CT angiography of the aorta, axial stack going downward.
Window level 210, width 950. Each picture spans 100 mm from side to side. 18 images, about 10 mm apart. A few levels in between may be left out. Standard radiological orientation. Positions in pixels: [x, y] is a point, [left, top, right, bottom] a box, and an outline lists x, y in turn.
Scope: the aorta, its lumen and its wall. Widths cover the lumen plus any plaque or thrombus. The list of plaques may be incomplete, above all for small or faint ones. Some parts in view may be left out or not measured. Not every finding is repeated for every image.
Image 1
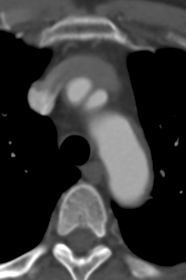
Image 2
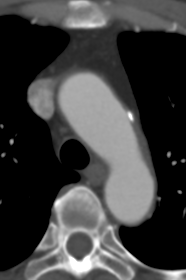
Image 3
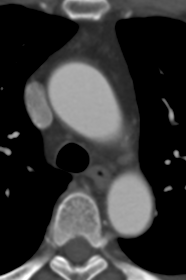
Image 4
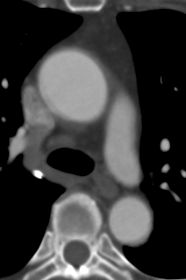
Image 4. Ascending aorta [40, 51, 106, 120]: single lumen, without aneurysm or stenosis, about 34 mm wide, cut at a slant. Descending aorta [109, 198, 148, 241]: single lumen, without aneurysm or stenosis, diameter about 23 mm.
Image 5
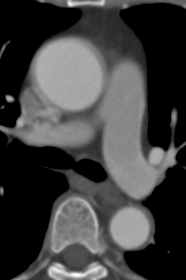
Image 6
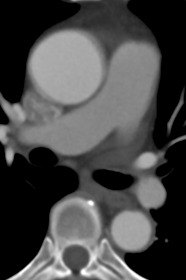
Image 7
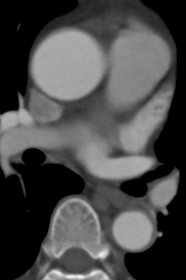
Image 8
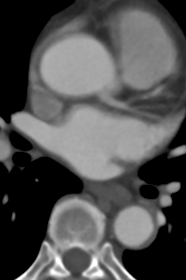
Image 5. Ascending aorta [35, 40, 102, 110]: borderline in width, below aneurysm size; no dissection or stenosis, measuring 39 by 36 mm. Descending aorta [111, 208, 148, 247]: single lumen, without aneurysm or stenosis, 22 x 20 mm.
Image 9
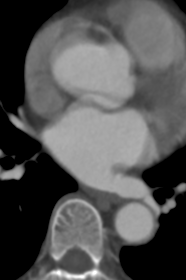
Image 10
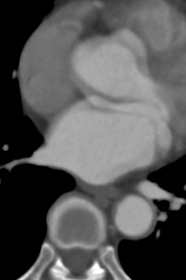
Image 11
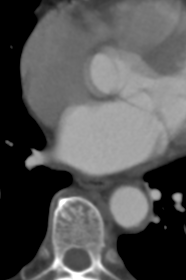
Image 9. Proximal ascending aorta [53, 42, 132, 101]: no dissection or stenosis seen; the true width is hard to judge on this cut, short axis about 31 mm (oblique cut). Descending aorta [116, 203, 152, 241]: single lumen, without aneurysm or stenosis, diameter about 20 mm.
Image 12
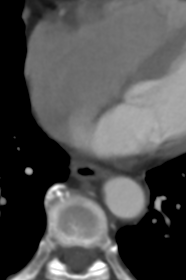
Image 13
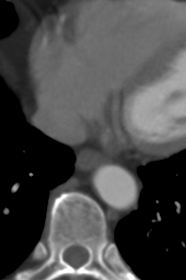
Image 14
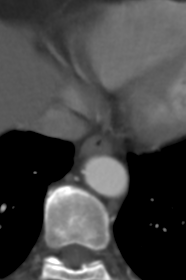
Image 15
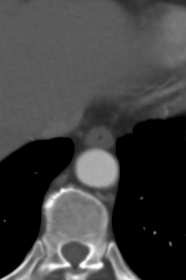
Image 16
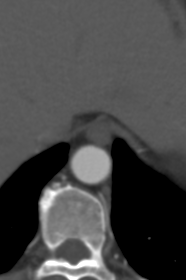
Image 12. Descending aorta [106, 178, 142, 217]: single lumen, without aneurysm or stenosis, about 19 mm wide, cut at a slant.
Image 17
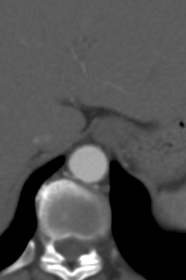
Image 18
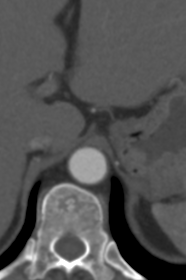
Image 18. Aorta [69, 148, 105, 182]: single lumen, without aneurysm or stenosis, 20 x 19 mm.
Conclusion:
Borderline calibre of the ascending aorta, seen from images 5 to 7. In the parts described, no dissection or stenosis on these images. Atherosclerosis, with calcified and non-calcified wall material.